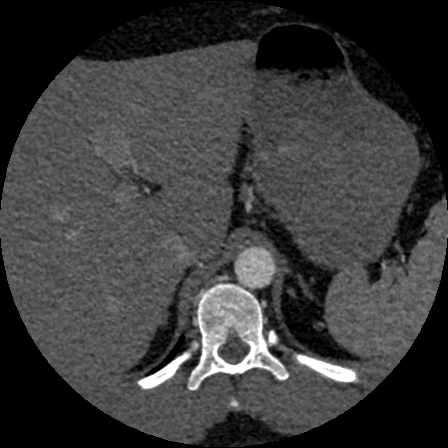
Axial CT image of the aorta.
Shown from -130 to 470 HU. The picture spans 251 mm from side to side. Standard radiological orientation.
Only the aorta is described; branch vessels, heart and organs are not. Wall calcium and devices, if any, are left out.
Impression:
Contrast-enhanced, arterial phase. The aortic blood measures about 250 HU. Normal aorta.